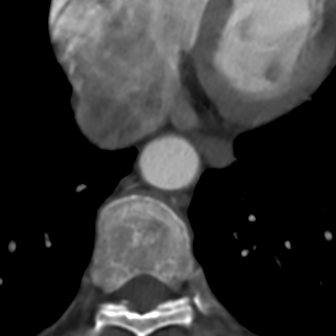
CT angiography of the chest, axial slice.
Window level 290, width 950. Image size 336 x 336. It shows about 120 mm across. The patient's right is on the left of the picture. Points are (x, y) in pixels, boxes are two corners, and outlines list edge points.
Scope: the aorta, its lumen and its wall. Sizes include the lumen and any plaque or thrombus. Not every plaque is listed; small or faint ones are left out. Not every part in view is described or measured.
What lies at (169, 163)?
Contrast-filled lumen of the descending thoracic aorta.
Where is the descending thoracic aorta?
Outline (162, 139) (182, 139) (195, 152) (197, 167) (185, 185) (164, 188) (154, 185) (143, 174) (145, 149).
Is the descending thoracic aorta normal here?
Not aneurysmal, dissected or narrowed.
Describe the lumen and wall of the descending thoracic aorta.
Contrast-filled lumen: near 440 HU.
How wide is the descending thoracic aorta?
Measuring 20 by 18 mm.